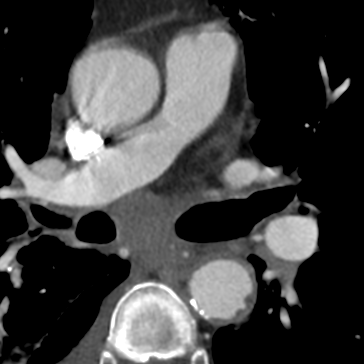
Transverse CT angiography image through the chest.
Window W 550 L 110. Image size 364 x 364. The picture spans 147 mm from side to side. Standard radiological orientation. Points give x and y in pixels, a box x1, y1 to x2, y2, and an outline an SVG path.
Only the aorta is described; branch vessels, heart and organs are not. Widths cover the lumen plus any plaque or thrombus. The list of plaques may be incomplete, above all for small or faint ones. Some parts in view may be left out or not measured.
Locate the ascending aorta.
Outline M100 41H123L142 48L160 76V89L152 107L130 124L115 125L103 134L85 130L80 125V114L73 95L76 63L90 46Z.
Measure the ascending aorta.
Measuring 38 by 34 mm.
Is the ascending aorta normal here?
Borderline in width, below aneurysm size; no dissection or stenosis.
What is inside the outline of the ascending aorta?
Contrast-filled lumen: near 220 HU.
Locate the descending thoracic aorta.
Outline M215 254H228L245 263L257 283V296L252 308L240 320L228 325H215L198 317L186 296V283L191 271L203 259Z.
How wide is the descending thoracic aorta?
Diameter about 29 mm.
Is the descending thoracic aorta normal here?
Single lumen, without aneurysm or stenosis.
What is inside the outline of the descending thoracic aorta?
Contrast-filled lumen: outline M219 260L239 264L252 283V288L243 298V308H238L228 318L210 317L201 310L192 298L189 284L198 269Z. Non-calcified plaque or thrombus: (x=222, y=257), along the anterior wall; (x=248, y=304), on the left posterior side. Wall calcification: (x=193, y=302), along the right posterior wall.